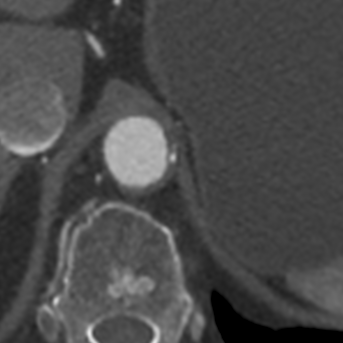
Transverse CT angiography image through the aorta.
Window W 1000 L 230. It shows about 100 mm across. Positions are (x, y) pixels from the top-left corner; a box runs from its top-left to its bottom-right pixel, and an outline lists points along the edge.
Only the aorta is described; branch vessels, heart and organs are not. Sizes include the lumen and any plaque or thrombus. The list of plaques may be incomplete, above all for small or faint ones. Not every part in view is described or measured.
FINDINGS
Aorta (107, 118)-(175, 189): no aneurysm, dissection or stenosis, measuring 22 by 20 mm. Patent lumen: outline (128, 118) (154, 123) (163, 137) (161, 174) (144, 184) (124, 182) (107, 161) (109, 135), near 410 HU. Non-calcified plaque or thrombus: outline (166, 133) (175, 144) (175, 167) (161, 178) (158, 186) (145, 189) (144, 185) (153, 178) (162, 177), along the left wall, near 120 HU.
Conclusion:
No aneurysm, dissection or stenosis here. Atherosclerosis, with non-calcified plaque or thrombus.